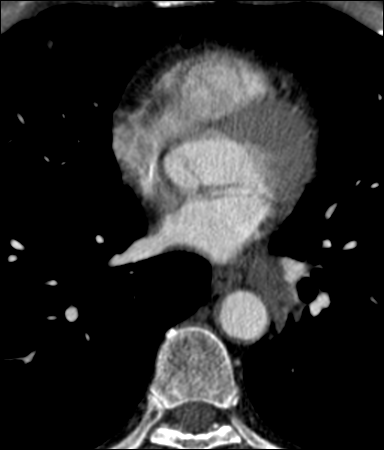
Axial CT angiography image of the chest.
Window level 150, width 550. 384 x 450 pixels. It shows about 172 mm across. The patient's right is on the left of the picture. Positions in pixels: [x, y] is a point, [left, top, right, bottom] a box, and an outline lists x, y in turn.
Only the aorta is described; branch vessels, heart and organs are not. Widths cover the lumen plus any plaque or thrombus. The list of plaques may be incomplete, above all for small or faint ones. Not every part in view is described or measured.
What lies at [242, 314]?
Patent lumen of the descending aorta.
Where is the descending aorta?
Outline [236, 291, 246, 291, 256, 296, 266, 311, 264, 332, 253, 342, 232, 339, 215, 323, 216, 303, 225, 294].
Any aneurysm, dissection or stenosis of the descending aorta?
No aneurysm, dissection or stenosis.
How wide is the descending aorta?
About 24 mm across.
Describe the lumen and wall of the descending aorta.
Patent lumen: about 280 HU. Non-calcified plaque or thrombus: [218, 307], along the right wall.